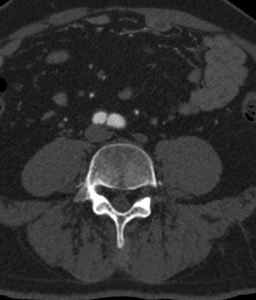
Transverse CT angiogram image through the lower abdomen.
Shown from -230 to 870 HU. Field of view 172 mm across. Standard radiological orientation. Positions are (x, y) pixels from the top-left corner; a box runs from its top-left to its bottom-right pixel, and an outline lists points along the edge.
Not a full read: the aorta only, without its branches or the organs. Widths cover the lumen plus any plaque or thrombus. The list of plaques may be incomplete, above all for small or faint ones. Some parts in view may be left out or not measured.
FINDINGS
Right iliac artery (100, 117): no dissection or stenosis seen.
Left iliac artery (115, 120): no dissection or stenosis seen.
IMPRESSION
No dissection or stenosis here.